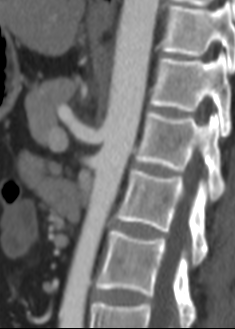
CT angiography of the abdomen, sagittal view.
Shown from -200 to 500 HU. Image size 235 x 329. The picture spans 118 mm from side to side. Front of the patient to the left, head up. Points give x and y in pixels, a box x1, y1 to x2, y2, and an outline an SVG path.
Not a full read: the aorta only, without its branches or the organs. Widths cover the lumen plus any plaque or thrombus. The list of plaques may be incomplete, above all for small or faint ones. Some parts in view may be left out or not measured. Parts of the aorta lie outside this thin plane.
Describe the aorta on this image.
[{"segment": "aorta from the descending thoracic part to the abdominal part", "location": "outline M125 0H158L143 98L132 148L95 247L81 327H61L60 311L96 176L90 160L104 145L101 140H96V135L108 114Z", "finding": "normal", "size": "greatest width here about 16 mm"}]